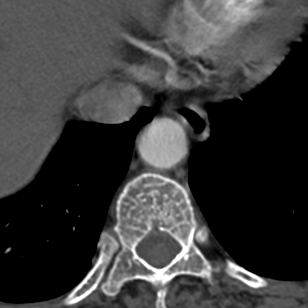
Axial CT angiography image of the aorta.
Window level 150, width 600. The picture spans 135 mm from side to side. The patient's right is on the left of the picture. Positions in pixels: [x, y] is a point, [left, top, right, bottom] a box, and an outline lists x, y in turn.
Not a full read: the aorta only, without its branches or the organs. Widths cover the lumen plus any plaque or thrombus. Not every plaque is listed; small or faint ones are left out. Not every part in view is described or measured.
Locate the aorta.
Outline [156, 120, 172, 120, 182, 129, 183, 155, 169, 167, 151, 164, 140, 152, 143, 137].
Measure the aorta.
Measuring 22 by 19 mm.
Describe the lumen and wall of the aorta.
Lumen: near 250 HU.
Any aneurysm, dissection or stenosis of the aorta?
Single lumen, without aneurysm or stenosis.